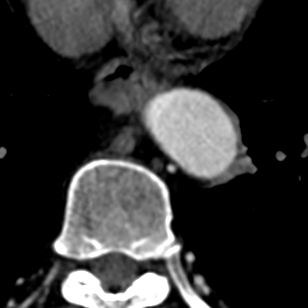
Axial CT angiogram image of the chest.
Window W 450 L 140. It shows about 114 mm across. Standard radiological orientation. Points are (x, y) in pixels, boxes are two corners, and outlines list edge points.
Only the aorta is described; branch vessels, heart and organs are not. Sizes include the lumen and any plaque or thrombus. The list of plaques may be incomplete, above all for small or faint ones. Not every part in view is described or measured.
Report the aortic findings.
Descending aorta (145, 90)-(235, 176): not aneurysmal, dissected or narrowed, about 26 mm wide, cut at a slant. Contrast-filled lumen: about 240 HU.